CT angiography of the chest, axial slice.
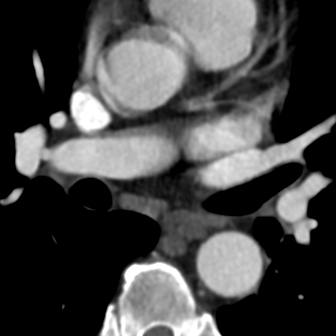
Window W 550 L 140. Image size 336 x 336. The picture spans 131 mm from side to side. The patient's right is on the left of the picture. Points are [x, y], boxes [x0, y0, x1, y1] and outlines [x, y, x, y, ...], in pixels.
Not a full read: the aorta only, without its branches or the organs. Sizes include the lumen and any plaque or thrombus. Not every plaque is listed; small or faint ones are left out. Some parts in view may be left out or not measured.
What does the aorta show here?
[{"segment": "ascending aorta", "location": "outline [131, 40, 151, 40, 155, 44, 181, 49, 183, 76, 179, 86, 155, 106, 134, 108, 124, 105, 103, 86, 103, 77, 113, 70, 111, 53, 120, 44]", "finding": "no aneurysm, dissection or stenosis", "size": "measuring 32 by 27 mm"},
{"segment": "descending thoracic aorta", "location": "outline [225, 233, 246, 236, 256, 245, 260, 255, 258, 278, 247, 290, 239, 293, 217, 292, 199, 273, 201, 248, 210, 239]", "finding": "normal", "size": "about 24 mm across", "patent lumen": "near 280 HU"}]